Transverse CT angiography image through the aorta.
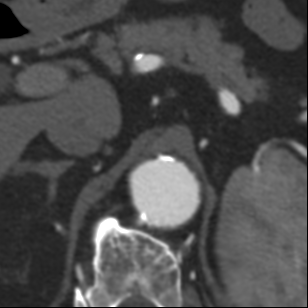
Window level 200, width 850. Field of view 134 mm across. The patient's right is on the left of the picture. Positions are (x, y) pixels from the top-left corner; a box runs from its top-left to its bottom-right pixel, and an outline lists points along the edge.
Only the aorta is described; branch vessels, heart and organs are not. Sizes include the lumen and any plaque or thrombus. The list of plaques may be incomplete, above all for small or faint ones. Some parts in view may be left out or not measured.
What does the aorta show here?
Aorta (130, 154)-(198, 229): mild dilatation, diameter about 31 mm. Lumen: near 420 HU. Wall calcification: (143, 216), on the right posterior side; (167, 158), along the anterior wall.